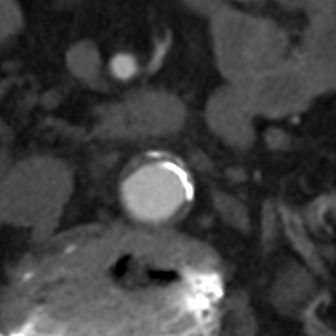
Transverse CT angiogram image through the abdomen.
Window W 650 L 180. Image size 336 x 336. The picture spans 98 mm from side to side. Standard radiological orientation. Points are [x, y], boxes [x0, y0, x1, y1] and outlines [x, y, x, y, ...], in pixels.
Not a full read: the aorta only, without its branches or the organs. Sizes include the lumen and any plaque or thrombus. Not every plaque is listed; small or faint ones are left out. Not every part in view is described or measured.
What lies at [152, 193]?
Contrast-filled lumen of the abdominal aorta.
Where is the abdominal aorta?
[125, 152, 193, 220].
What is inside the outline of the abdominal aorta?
Contrast-filled lumen: outline [146, 166, 163, 166, 184, 190, 184, 202, 160, 218, 142, 218, 132, 211, 125, 197, 127, 181]. Non-calcified plaque or thrombus: [136, 166], on the right anterior side. Wall calcification: [189, 191], on the left side.
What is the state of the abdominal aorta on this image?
No aneurysm, dissection or stenosis.
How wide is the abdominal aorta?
About 20 mm across.